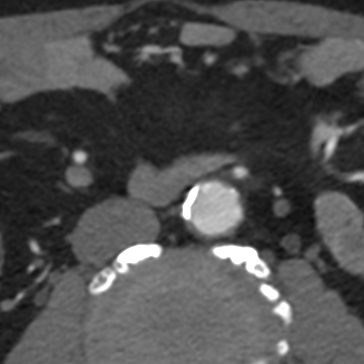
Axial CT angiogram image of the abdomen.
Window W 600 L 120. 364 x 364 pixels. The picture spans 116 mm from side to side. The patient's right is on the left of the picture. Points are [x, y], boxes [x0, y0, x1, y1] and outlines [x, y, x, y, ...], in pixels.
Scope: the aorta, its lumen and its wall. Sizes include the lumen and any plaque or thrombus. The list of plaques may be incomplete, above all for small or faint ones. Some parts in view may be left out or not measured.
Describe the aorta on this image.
Abdominal aorta: outline [196, 183, 221, 183, 236, 192, 240, 218, 219, 241, 195, 237, 182, 215, 182, 203]
- finding: not aneurysmal, dissected or narrowed
- size: measuring 19 by 18 mm
- contrast-filled lumen: outline [205, 183, 220, 183, 223, 188, 231, 188, 236, 196, 238, 218, 219, 233, 204, 233, 191, 220, 191, 207], near 250 HU
- wall calcification: [186, 211], on the right side